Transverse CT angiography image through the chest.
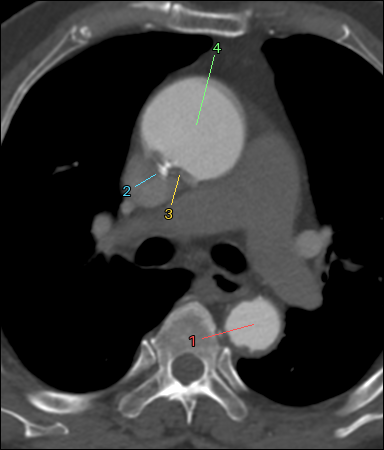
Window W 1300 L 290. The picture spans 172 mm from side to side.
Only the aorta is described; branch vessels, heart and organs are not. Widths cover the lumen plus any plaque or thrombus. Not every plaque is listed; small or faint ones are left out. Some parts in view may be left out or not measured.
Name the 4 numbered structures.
1. Lumen of the descending aorta.
2. Wall calcification in the ascending aorta.
3. Non-calcified wall material in the ascending aorta.
4. Lumen of the ascending aorta.
Aneurysm of the ascending aorta. Calcified and non-calcified wall material.